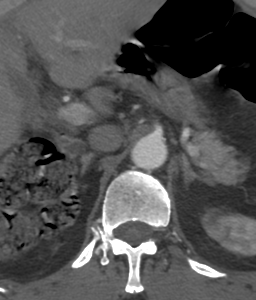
Transverse CT angiogram image through the aorta.
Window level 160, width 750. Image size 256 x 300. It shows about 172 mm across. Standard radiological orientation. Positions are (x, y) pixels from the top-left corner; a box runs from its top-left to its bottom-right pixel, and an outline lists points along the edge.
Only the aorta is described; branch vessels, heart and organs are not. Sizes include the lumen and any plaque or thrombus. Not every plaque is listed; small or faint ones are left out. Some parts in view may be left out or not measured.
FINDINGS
Aorta (132, 133)-(166, 168): not aneurysmal, dissected or narrowed, 26 x 22 mm. Contrast-filled lumen: about 300 HU.
Impression:
No aneurysm, dissection or stenosis here.